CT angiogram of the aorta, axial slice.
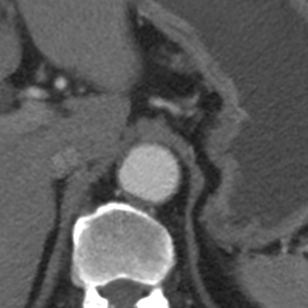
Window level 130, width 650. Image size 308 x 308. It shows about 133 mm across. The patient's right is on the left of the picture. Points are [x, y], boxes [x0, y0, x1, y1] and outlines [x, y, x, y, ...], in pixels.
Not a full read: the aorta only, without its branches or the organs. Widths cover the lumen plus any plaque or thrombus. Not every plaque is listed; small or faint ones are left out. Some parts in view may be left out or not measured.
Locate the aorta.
Outline [140, 146, 160, 147, 175, 160, 175, 186, 162, 199, 145, 199, 126, 190, 121, 183, 120, 169, 129, 154].
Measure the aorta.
Measuring 25 by 23 mm.
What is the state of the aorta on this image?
No aneurysm, dissection or stenosis.
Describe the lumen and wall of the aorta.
Lumen: near 240 HU.